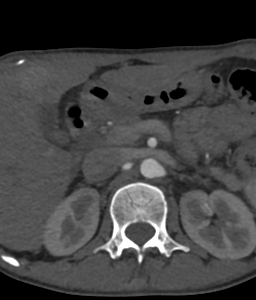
Axial CT angiogram image of the abdomen.
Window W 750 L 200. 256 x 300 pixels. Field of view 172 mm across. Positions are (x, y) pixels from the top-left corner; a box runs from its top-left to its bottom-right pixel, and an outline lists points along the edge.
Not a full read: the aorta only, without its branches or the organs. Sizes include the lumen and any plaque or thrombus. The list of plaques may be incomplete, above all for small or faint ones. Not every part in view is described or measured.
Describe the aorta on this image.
Abdominal aorta: (141, 159)-(163, 177)
- finding: normal
- size: short axis about 12 mm (oblique cut)